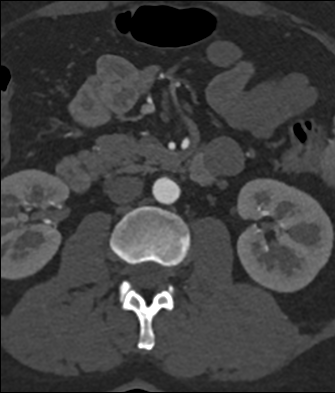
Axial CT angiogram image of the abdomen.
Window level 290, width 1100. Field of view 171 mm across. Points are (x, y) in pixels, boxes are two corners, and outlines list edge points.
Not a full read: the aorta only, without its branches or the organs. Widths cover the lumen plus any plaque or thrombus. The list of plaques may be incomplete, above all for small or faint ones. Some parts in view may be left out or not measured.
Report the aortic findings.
Abdominal aorta: outline (159, 179) (167, 179) (176, 185) (177, 196) (172, 201) (161, 201) (156, 197) (155, 183)
- finding: unremarkable
- size: 13 x 12 mm